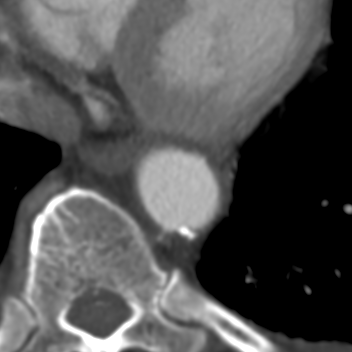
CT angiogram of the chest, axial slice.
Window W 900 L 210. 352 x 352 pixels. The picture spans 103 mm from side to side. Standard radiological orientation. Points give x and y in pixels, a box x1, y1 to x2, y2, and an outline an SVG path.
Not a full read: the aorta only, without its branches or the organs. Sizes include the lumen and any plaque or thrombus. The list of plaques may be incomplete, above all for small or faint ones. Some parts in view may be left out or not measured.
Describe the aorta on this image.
[{"segment": "descending aorta", "location": "x1=140 y1=150 x2=217 y2=229", "finding": "not aneurysmal, dissected or narrowed", "size": "24 x 22 mm", "calcified plaque": "(x=184, y=229), along the posterior wall"}]